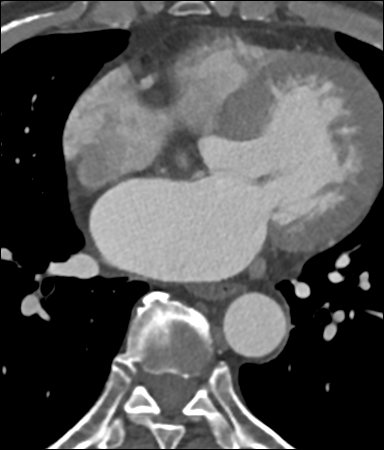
Axial CT angiogram image of the chest.
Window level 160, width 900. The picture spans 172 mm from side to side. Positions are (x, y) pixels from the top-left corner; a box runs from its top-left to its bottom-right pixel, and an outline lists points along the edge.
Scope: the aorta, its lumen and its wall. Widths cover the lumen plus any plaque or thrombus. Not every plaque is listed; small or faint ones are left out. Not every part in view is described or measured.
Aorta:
Descending aorta (225, 294)-(284, 354): no aneurysm, dissection or stenosis, measuring 27 by 27 mm. Contrast-filled lumen: about 320 HU.
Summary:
No aneurysm, dissection or stenosis here.